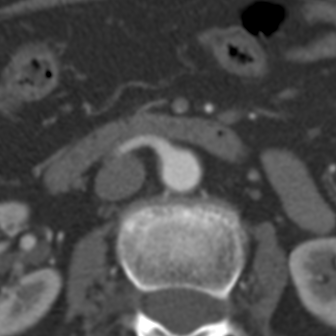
Transverse CT angiogram image through the abdomen.
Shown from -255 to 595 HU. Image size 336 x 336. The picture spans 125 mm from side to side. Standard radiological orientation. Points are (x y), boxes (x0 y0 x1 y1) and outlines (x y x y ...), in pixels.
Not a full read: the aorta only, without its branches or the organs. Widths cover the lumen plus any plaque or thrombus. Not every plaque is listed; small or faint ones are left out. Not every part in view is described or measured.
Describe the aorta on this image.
Abdominal aorta: (162 150 198 190)
- finding: no aneurysm, dissection or stenosis
- size: 16 x 14 mm